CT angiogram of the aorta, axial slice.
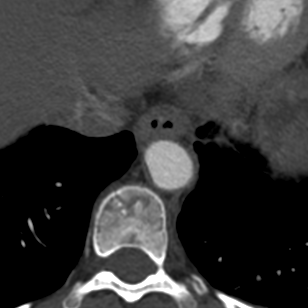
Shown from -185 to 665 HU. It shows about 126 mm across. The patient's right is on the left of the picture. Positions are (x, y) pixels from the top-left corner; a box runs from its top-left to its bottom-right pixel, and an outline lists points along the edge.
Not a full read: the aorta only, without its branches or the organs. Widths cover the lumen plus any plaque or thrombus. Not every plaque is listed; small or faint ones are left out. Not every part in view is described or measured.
Findings:
Aorta (144, 140)-(192, 189): not aneurysmal, dissected or narrowed, measuring 22 by 20 mm. Patent lumen: about 390 HU.
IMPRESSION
No aneurysm, dissection or stenosis here.